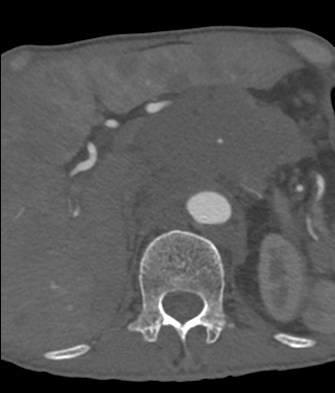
Axial CT angiography image of the abdomen.
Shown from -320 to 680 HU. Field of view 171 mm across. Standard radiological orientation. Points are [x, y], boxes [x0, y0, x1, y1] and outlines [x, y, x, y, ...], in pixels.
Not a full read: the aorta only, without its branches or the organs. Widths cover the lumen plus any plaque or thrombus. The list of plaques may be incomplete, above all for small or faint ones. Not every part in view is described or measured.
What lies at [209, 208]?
Patent lumen of the abdominal aorta.
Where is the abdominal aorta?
[187, 191, 230, 223].
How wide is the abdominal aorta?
Short axis about 17 mm (oblique cut).
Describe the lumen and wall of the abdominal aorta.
Patent lumen: about 380 HU.
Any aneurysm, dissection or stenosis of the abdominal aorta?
Single lumen, without aneurysm or stenosis.